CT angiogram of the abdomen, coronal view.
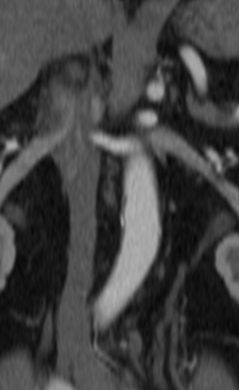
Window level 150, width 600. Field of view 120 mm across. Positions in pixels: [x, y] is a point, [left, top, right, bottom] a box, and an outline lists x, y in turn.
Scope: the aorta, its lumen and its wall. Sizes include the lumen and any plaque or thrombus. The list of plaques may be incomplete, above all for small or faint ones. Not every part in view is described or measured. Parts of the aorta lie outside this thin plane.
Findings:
Abdominal aorta outline [136, 157, 145, 160, 151, 173, 160, 220, 157, 228, 161, 231, 156, 237, 154, 254, 138, 284, 119, 309, 108, 319, 102, 319, 99, 300, 111, 282, 122, 251, 125, 238, 121, 236, 119, 218, 122, 205, 127, 201, 126, 180, 131, 160]: not aneurysmal, dissected or narrowed, greatest width here about 19 mm.
Summary:
No aneurysm, dissection or stenosis here.